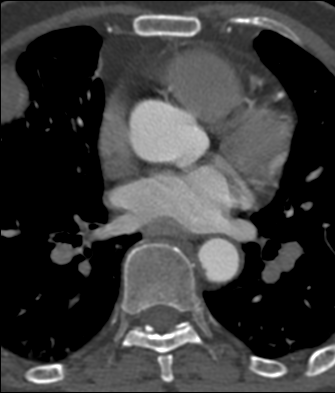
CT angiography of the chest, axial slice.
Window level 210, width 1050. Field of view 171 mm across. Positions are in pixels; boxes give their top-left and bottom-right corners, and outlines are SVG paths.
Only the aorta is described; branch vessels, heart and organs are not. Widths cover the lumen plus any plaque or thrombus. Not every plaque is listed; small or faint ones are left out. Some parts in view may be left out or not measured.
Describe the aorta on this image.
Proximal ascending aorta: x1=130 y1=102 x2=207 y2=167
- finding: no aneurysm, dissection or stenosis
- size: about 31 mm wide, cut at a slant
- patent lumen: near 420 HU
Descending aorta: x1=199 y1=238 x2=237 y2=281
- finding: not aneurysmal, dissected or narrowed
- size: measuring 23 by 20 mm